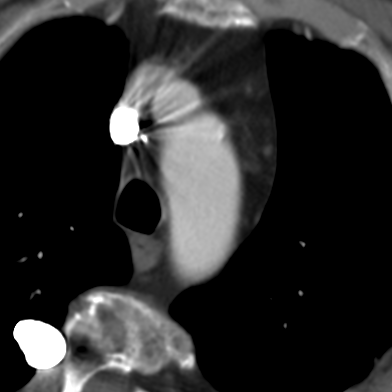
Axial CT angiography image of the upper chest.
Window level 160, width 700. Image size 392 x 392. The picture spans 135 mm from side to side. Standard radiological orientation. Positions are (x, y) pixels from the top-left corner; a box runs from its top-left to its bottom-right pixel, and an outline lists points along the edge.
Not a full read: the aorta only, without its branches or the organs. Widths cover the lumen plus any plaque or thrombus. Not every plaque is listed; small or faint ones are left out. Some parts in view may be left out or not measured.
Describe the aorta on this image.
Aortic arch (153, 78)-(238, 276): no aneurysm, dissection or stenosis, cut lengthwise, about 26 mm wide. Lumen: about 300 HU.